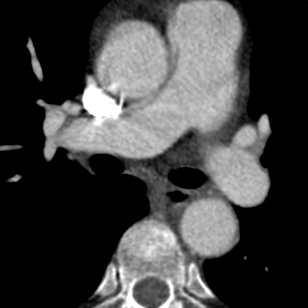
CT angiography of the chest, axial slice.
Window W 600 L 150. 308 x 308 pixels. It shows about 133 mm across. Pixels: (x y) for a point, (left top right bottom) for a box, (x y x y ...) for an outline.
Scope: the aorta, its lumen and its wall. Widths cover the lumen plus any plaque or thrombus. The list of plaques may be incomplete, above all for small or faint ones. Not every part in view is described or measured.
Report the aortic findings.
Ascending aorta (96 21 173 100): single lumen, without aneurysm or stenosis, about 32 mm across.
Descending aorta (182 198 235 254): unremarkable, measuring 25 by 23 mm.